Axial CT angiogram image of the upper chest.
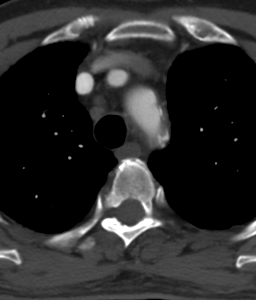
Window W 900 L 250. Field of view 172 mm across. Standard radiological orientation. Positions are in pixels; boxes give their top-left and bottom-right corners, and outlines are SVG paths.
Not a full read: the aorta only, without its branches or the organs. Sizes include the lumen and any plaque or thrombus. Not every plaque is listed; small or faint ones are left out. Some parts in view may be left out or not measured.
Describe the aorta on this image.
Aortic arch: outline M142 85L154 88L163 101L164 110L168 119V134L167 142L161 148H148L142 142L125 111V94L131 88Z
- finding: no aneurysm, dissection or stenosis
- size: cut lengthwise, about 25 mm wide
- contrast-filled lumen: outline M139 89L151 90L155 96L157 102L156 107L160 116L159 134L156 136H151L137 122L128 108L129 97L134 91Z, near 400 HU
- non-calcified plaque or thrombus: (x=149, y=141)